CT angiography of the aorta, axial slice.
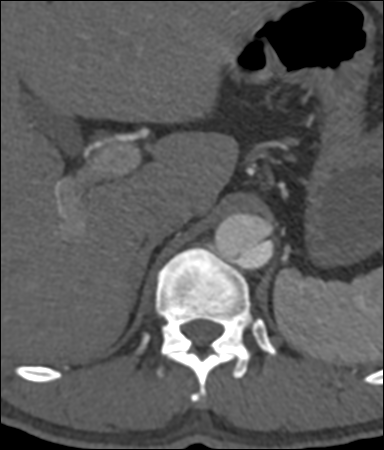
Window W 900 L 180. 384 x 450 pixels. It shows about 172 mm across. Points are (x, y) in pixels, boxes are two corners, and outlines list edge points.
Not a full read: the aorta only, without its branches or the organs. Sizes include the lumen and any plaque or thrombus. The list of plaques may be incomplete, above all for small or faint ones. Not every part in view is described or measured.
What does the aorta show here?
[{"segment": "aorta", "location": "(216, 215)-(272, 267)", "finding": "dissection, with two lumens", "size": "26 x 23 mm", "true lumen": "outline (267, 240) (272, 245) (272, 254) (260, 266) (243, 267) (235, 262) (249, 248), on the left posterior side, near 330 HU", "false lumen": "(238, 234), on the right anterior side, about 250 HU"}]